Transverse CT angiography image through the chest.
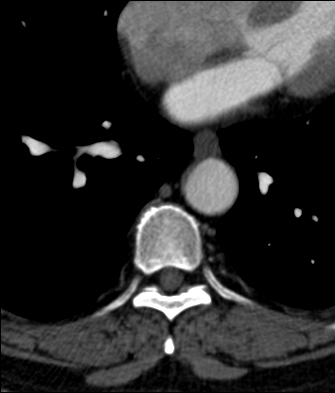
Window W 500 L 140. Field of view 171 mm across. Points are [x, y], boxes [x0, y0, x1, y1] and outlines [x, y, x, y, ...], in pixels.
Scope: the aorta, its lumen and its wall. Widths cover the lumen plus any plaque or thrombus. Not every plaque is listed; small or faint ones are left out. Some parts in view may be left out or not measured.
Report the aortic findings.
Descending aorta [186, 159, 236, 213]: single lumen, without aneurysm or stenosis, about 27 mm across.